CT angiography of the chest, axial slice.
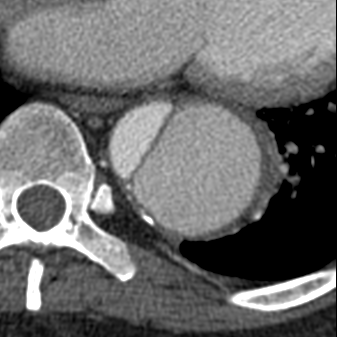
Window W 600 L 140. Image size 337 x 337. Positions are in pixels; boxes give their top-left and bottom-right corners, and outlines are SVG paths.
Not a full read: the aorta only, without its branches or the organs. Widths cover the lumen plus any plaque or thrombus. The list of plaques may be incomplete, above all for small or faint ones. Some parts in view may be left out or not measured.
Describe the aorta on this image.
Descending thoracic aorta x1=109 y1=99 x2=260 y2=236: dissection, with two lumens. True lumen: (x=135, y=141), on the right anterior side. False lumen: (x=207, y=172), along the left posterior wall, near 200 HU. Calcified plaque: (x=149, y=220), along the right posterior wall.